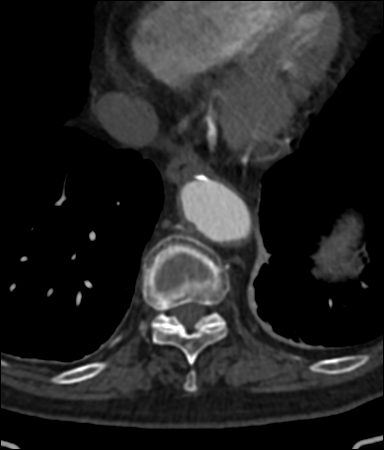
Transverse CT angiography image through the aorta.
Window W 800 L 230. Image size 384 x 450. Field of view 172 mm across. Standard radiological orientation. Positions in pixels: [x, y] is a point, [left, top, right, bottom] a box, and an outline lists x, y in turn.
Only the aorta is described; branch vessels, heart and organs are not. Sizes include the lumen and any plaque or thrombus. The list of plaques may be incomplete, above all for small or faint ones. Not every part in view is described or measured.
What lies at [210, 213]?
Lumen of the aorta.
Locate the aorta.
[177, 176, 252, 246].
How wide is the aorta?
Short axis about 24 mm (oblique cut).
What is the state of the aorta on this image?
No aneurysm, dissection or stenosis.
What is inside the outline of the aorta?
Lumen: [210, 213]. Non-calcified plaque or thrombus: [191, 225], on the right posterior side; outline [248, 232, 251, 232, 251, 237, 243, 245, 223, 244, 224, 240, 238, 239], on the left posterior side. Calcified plaque: [201, 177], along the anterior wall.